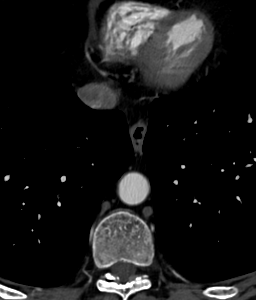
CT angiography of the aorta, axial slice.
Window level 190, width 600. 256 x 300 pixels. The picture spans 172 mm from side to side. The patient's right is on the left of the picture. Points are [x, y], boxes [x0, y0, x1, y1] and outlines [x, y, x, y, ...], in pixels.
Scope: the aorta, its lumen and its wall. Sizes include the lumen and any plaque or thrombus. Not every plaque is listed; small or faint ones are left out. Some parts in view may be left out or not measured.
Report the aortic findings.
Aorta: [120, 174, 147, 203]
- finding: no aneurysm, dissection or stenosis
- size: 21 x 19 mm